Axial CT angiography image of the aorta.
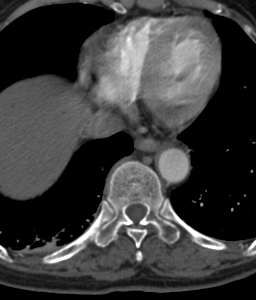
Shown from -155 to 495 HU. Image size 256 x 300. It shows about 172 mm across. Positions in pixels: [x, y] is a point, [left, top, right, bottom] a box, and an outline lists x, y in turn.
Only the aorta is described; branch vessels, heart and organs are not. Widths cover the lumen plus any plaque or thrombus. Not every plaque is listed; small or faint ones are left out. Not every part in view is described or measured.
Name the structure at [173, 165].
Contrast-filled lumen of the aorta.
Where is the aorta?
[159, 149, 188, 181].
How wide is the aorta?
Diameter about 21 mm.
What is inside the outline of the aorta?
Contrast-filled lumen: near 240 HU.
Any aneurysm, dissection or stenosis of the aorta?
Not aneurysmal, dissected or narrowed.